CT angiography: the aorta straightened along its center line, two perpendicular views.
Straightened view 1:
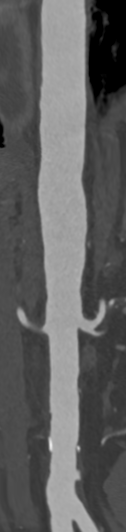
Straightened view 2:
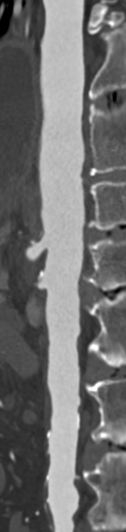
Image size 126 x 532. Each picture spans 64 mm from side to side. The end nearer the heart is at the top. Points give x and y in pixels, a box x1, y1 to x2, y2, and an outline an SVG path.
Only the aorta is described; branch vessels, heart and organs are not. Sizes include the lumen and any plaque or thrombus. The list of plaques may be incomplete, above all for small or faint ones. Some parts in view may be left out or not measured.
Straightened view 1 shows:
[{"segment": "aorta from the descending thoracic part to the abdominal part", "location": "x1=37 y1=0 x2=91 y2=531", "finding": "single lumen, without aneurysm or stenosis", "size": "greatest width here about 24 mm", "non-calcified wall material": "outline M76 483L81 485L86 505L77 495Z, near 30 HU", "wall calcification": "(x=51, y=445)"}]
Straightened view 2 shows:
[{"segment": "aorta from the descending thoracic part to the abdominal part", "location": "x1=34 y1=0 x2=88 y2=531", "finding": "single lumen, without aneurysm or stenosis", "size": "up to about 24 mm wide on this picture", "non-calcified wall material": "(x=48, y=406); (x=85, y=132)", "wall calcification": "(x=42, y=274); (x=49, y=434); (x=77, y=420)"}]
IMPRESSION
No aneurysm, dissection or stenosis here. Atherosclerosis, with calcified and non-calcified wall material.